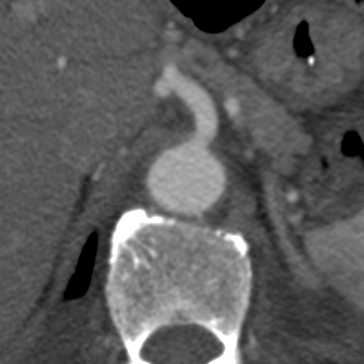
Transverse CT angiography image through the aorta.
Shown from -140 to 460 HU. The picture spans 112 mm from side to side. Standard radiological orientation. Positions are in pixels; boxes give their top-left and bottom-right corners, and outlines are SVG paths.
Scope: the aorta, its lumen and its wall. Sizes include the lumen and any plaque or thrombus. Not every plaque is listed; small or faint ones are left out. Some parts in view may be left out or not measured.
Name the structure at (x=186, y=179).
Contrast-filled lumen of the aorta.
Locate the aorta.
Outline M189 133H198L203 145L222 166V191L198 215L168 211L154 199L147 186L154 162L167 149L179 146Z.
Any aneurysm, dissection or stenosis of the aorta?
No aneurysm, dissection or stenosis.
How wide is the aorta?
Diameter about 23 mm.
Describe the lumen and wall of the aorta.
Contrast-filled lumen: near 240 HU.